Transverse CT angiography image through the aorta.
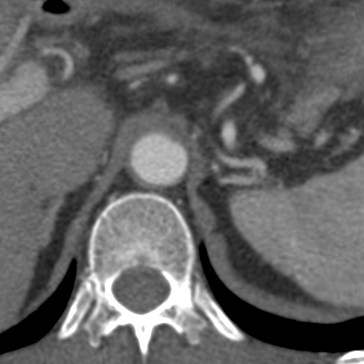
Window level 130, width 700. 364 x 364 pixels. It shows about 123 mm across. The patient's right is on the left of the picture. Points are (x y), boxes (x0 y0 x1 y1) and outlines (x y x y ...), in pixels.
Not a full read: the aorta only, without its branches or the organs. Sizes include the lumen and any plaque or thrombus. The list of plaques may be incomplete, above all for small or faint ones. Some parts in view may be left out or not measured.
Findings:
Aorta outline (150 133 169 137 186 152 186 169 169 184 146 182 131 165 133 146): not aneurysmal, dissected or narrowed, 20 x 17 mm.
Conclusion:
No aneurysm, dissection or stenosis here.